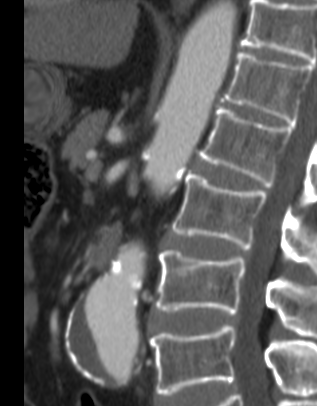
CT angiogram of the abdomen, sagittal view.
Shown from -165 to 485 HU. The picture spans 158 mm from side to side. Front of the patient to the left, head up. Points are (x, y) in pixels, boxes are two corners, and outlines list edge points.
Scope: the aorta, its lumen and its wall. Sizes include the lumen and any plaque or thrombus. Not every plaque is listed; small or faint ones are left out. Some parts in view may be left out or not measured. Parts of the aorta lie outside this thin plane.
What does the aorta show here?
Aorta from the descending thoracic part to the abdominal part outline (209, 0) (234, 2) (230, 37) (236, 39) (228, 47) (234, 55) (175, 187) (160, 189) (145, 175) (145, 148) (157, 135) (158, 109) (180, 63) (185, 34) (202, 19) (197, 16) (206, 15) (201, 12): not aneurysmal, dissected or narrowed, up to about 24 mm wide on this picture. Non-calcified wall material: outline (209, 0) (231, 0) (231, 2) (222, 3) (205, 13) (203, 8) (210, 5). Calcified plaque: (179, 174).
Abdominal aorta (66, 240)-(149, 383): aneurysm, greatest width here about 36 mm. Patent lumen: outline (125, 271) (133, 290) (131, 303) (135, 307) (137, 343) (128, 377) (121, 381) (109, 373) (101, 359) (85, 308) (87, 297) (94, 284) (97, 284) (101, 278) (108, 278) (110, 274) (114, 276). Non-calcified wall material: outline (84, 292) (88, 293) (84, 308) (86, 320) (96, 342) (98, 354) (108, 373) (118, 380) (117, 383) (110, 383) (104, 377) (98, 377) (96, 373) (90, 371) (76, 354) (74, 344) (69, 339) (78, 307) (76, 300) (82, 298); outline (133, 360) (138, 363) (137, 373) (131, 375) (130, 368); outline (139, 332) (143, 333) (143, 338) (140, 340) (143, 344) (141, 354) (135, 356). Calcified plaque: (73, 357); (116, 266); (135, 302); (138, 284).